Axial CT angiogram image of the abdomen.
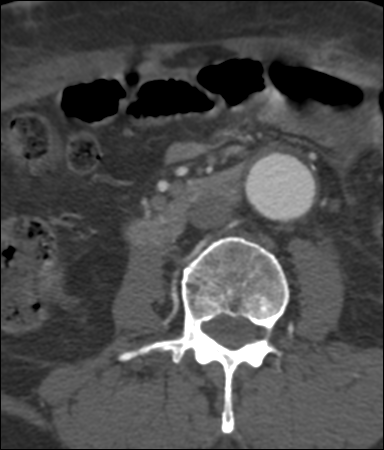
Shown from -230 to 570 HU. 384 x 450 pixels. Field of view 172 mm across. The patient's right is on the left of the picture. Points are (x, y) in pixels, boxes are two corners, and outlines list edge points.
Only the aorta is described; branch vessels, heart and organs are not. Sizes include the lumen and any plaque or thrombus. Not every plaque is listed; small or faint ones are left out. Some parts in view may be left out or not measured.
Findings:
Abdominal aorta (246, 144)-(317, 219): aneurysmal dilatation, diameter about 33 mm. Lumen: about 300 HU. Non-calcified wall material: outline (275, 144) (287, 144) (299, 149) (311, 161) (314, 172) (288, 153) (269, 153) (251, 164) (251, 160) (262, 149), along the anterior wall.
Summary:
Aneurysm of the abdominal aorta. Non-calcified plaque or thrombus.